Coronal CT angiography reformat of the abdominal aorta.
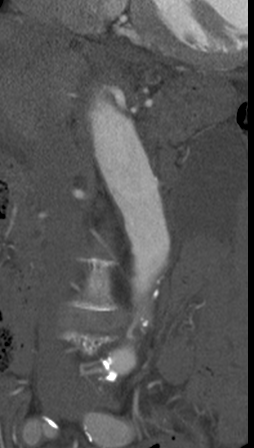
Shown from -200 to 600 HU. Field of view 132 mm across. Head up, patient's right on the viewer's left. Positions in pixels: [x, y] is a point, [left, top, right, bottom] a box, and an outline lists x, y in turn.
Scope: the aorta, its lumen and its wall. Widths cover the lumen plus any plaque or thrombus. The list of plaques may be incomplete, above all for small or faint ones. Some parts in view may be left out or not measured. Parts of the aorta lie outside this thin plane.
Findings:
Aorta from the diaphragm to the abdominal part outline [98, 99, 117, 105, 119, 112, 131, 121, 158, 184, 169, 248, 165, 264, 152, 280, 146, 296, 135, 296, 132, 244, 120, 207, 108, 188, 95, 155, 90, 113]: not aneurysmal, dissected or narrowed, up to about 24 mm wide on this picture.
Abdominal aorta [97, 347, 134, 383]: not aneurysmal, dissected or narrowed, only partly in this plane. Patent lumen: [123, 360], near 260 HU. Wall calcification: [110, 377].
Conclusion:
No aneurysm, dissection or stenosis here. Aortic wall calcification.